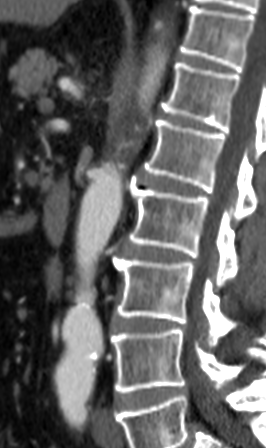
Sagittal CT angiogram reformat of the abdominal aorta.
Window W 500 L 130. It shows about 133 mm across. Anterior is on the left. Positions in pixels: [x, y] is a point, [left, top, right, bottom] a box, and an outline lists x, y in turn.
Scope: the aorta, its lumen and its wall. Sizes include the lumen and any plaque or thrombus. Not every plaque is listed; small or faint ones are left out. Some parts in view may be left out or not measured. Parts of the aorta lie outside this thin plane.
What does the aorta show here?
Aorta from the diaphragm to the abdominal part [55, 56, 164, 397]: no aneurysm, dissection or stenosis, only partly in this plane. Patent lumen: outline [70, 308, 75, 308, 77, 311, 92, 310, 101, 328, 102, 339, 99, 342, 102, 344, 102, 352, 98, 354, 94, 350, 86, 359, 94, 364, 94, 369, 90, 371, 93, 376, 92, 389, 87, 397, 60, 397, 55, 382, 57, 368, 66, 352, 62, 326]; outline [104, 163, 113, 163, 120, 174, 121, 205, 109, 237, 93, 263, 94, 270, 88, 288, 88, 292, 93, 294, 93, 299, 91, 305, 85, 305, 83, 302, 75, 301, 83, 285, 77, 257, 78, 223, 83, 196, 93, 179, 89, 173, 94, 168, 101, 168]. Non-calcified plaque or thrombus: [126, 135]. Wall calcification: [94, 356].